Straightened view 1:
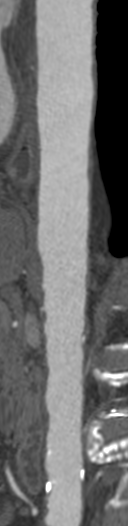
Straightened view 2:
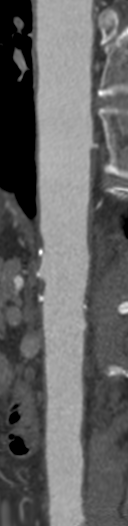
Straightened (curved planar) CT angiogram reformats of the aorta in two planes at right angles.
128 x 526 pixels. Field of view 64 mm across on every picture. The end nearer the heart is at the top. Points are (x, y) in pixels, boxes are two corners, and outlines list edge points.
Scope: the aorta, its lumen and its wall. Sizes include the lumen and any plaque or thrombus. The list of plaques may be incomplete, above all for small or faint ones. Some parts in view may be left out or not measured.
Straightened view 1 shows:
Aorta from the descending thoracic part to the abdominal part (37, 0)-(92, 525): no aneurysm, dissection or stenosis, up to about 27 mm wide on this picture. Calcified plaque: (48, 486); (49, 451); (82, 472).
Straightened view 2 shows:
Aorta from the descending thoracic part to the abdominal part (37, 0)-(92, 525): not aneurysmal, dissected or narrowed, up to about 27 mm wide on this picture. Calcified plaque: (41, 298).
Conclusion:
No aneurysm, dissection or stenosis here. Atherosclerosis, with aortic wall calcification.